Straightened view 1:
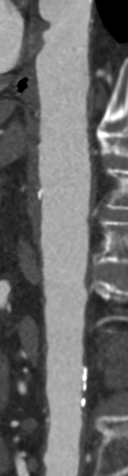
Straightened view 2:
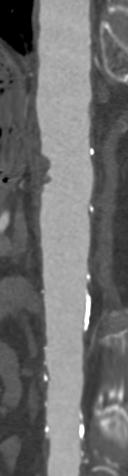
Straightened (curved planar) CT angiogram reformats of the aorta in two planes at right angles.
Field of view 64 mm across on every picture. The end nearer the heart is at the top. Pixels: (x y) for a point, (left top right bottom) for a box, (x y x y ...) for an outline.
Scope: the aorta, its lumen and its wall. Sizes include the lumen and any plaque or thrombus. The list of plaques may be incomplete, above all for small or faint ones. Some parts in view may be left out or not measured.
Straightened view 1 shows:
Aorta from the descending thoracic part to the abdominal part (26 0 96 475): mildly dilated near the diaphragm, greatest width here about 29 mm. Non-calcified wall material: outline (38 12 49 23 49 27 41 33 43 44 32 60 26 53 30 44 27 38 30 32 28 26 30 20); (82 458); (93 185). Wall calcification: (40 193); (83 401); (84 377); (89 0).
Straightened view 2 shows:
Aorta from the descending thoracic part to the abdominal part (32 0 96 475): no dissection or stenosis seen; the true width is hard to judge on this cut, greatest width here about 28 mm. Non-calcified wall material: (41 169); (46 445). Wall calcification: (46 429); (81 430); (86 321).
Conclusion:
Mild dilatation of the aorta. Atherosclerosis, with calcified and non-calcified wall material.